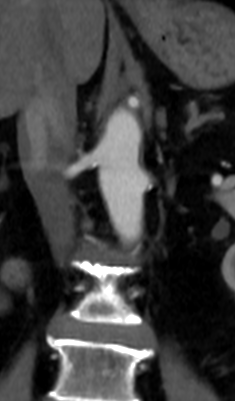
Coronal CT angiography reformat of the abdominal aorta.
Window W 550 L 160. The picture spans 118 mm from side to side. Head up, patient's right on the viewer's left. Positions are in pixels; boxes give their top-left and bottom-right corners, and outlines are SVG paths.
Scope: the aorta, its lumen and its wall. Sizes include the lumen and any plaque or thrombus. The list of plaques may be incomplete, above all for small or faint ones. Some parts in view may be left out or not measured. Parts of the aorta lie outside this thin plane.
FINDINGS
Abdominal aorta outline M120 110H126L134 117L139 130L138 143L143 144L141 171L145 178V187L141 194L139 231L135 239H126L117 230L100 181V142L107 130L109 120L115 112Z: single lumen, without aneurysm or stenosis, up to about 21 mm wide on this picture.
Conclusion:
No aneurysm, dissection or stenosis here.